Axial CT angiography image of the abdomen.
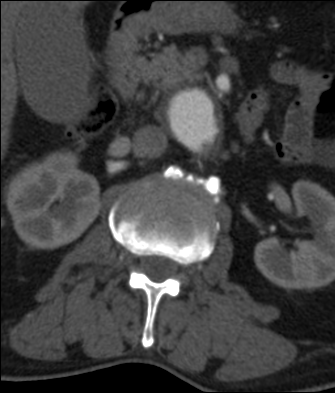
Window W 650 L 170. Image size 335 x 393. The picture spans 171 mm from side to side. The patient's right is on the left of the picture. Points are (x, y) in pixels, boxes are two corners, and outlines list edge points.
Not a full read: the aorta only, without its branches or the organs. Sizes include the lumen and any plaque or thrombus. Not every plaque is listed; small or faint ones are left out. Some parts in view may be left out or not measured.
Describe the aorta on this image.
Abdominal aorta (164, 90)-(222, 151): aneurysm, about 28 mm wide, cut at a slant. Lumen: outline (193, 90) (203, 93) (210, 101) (213, 126) (216, 129) (211, 139) (206, 139) (198, 148) (188, 146) (179, 138) (172, 128) (169, 114) (173, 98) (183, 92) (188, 93), about 260 HU. Non-calcified wall material: outline (170, 97) (172, 102) (168, 114) (171, 131) (164, 122) (164, 106), along the right wall; outline (207, 94) (210, 94) (219, 106) (222, 132) (214, 146) (199, 151) (200, 145) (206, 140) (211, 141) (217, 132) (212, 115) (213, 106) (206, 96), along the left wall.